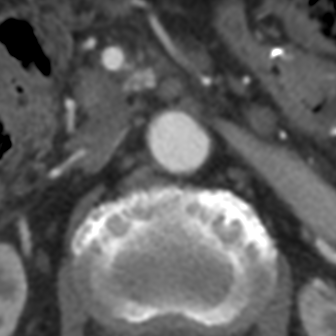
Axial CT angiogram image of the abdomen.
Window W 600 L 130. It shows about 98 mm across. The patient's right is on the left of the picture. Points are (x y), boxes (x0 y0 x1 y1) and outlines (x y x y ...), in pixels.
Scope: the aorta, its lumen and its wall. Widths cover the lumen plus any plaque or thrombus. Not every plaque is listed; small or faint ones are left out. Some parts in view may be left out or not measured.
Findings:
Abdominal aorta (150 114 207 170): single lumen, without aneurysm or stenosis, measuring 18 by 15 mm.
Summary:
No aneurysm, dissection or stenosis here.